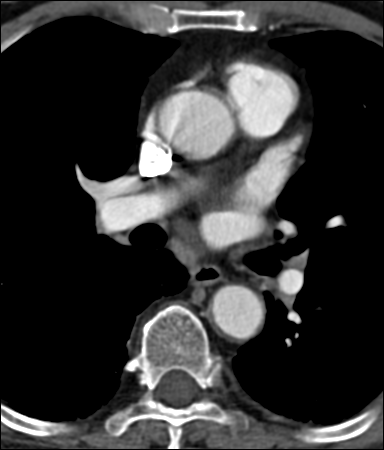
Axial CT angiogram image of the chest.
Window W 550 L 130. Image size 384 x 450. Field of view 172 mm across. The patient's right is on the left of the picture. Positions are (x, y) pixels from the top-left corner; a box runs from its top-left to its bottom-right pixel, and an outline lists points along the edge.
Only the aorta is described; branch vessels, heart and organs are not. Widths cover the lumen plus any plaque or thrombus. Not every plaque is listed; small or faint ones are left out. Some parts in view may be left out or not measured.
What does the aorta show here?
Proximal ascending aorta: (159, 92)-(233, 152)
- finding: single lumen, without aneurysm or stenosis
- size: short axis about 27 mm (oblique cut)
- contrast-filled lumen: (203, 125), about 260 HU
Descending aorta: (210, 285)-(263, 341)
- finding: single lumen, without aneurysm or stenosis
- size: measuring 25 by 24 mm
- non-calcified plaque or thrombus: (219, 331), on the right posterior side, about 20 HU